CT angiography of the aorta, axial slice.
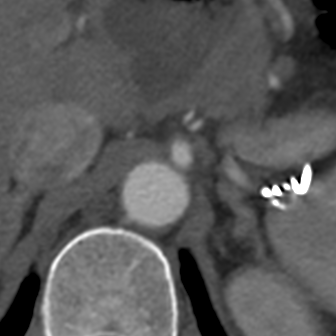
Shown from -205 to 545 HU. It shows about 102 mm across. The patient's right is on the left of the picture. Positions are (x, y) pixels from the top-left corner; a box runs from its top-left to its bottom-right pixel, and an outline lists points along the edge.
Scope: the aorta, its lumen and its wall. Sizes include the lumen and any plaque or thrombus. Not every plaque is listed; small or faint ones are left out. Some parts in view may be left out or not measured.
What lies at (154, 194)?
Patent lumen of the aorta.
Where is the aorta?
(125, 163)-(186, 224).
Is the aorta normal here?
Not aneurysmal, dissected or narrowed.
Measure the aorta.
19 x 19 mm.
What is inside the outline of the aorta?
Patent lumen: about 260 HU.